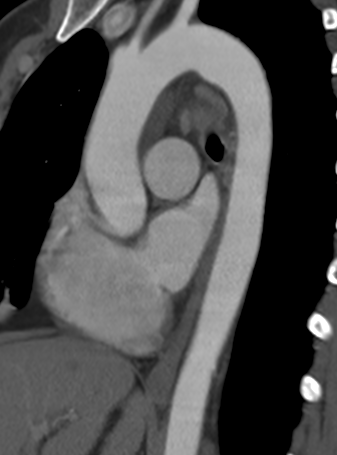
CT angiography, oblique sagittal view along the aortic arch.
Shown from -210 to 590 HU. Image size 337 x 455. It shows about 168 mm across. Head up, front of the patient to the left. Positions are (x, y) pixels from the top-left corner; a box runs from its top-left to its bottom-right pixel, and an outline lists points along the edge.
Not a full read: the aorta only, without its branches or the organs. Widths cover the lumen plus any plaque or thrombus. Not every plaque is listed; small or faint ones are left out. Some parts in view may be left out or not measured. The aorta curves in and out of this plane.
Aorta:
Aorta from the ascending part to the descending thoracic part outline (181, 11) (189, 15) (187, 27) (225, 34) (256, 62) (267, 98) (268, 151) (252, 265) (209, 371) (193, 454) (166, 454) (176, 393) (225, 241) (240, 147) (237, 110) (228, 92) (197, 68) (168, 79) (130, 147) (145, 208) (99, 208) (85, 164) (116, 52) (144, 52): normal, up to about 25 mm wide on this picture.
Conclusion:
Normal aorta here.